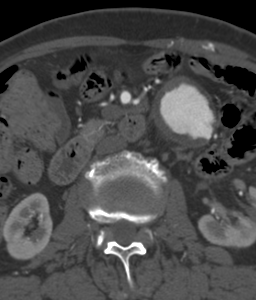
Axial CT angiography image of the abdomen.
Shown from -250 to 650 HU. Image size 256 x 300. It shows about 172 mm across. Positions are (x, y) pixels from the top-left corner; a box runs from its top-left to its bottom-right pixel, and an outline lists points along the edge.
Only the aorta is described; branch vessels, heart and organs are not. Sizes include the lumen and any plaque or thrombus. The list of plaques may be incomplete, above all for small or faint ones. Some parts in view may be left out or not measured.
FINDINGS
Abdominal aorta (152, 75)-(215, 147): aneurysmal, short axis about 40 mm (oblique cut). Lumen: outline (182, 83) (194, 87) (207, 101) (207, 105) (212, 112) (214, 120) (211, 124) (212, 131) (208, 139) (204, 137) (193, 138) (188, 133) (179, 133) (172, 130) (165, 122) (160, 112) (161, 99) (165, 93) (177, 88). Non-calcified plaque or thrombus: (180, 139), along the posterior wall, near 40 HU.
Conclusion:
Aneurysm of the abdominal aorta. Non-calcified plaque or thrombus.